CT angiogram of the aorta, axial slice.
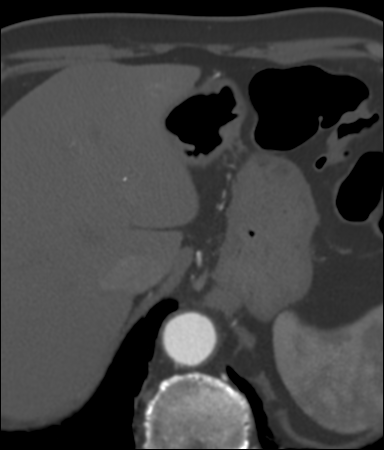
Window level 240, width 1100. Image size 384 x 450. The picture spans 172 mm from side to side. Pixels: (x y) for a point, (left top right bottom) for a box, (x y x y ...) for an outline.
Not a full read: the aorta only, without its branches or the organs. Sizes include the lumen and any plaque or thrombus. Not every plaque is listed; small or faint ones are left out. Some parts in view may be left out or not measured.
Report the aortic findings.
Aorta (162 312 216 366): not aneurysmal, dissected or narrowed, diameter about 25 mm.